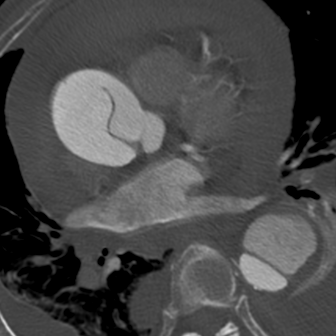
Axial CT angiography image of the chest.
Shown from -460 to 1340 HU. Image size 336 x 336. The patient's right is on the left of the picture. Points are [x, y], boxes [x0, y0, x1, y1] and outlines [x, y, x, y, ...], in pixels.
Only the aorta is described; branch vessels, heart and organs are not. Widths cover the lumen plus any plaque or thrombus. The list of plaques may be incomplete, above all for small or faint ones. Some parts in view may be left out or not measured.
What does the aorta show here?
Proximal ascending aorta: outline [80, 69, 100, 69, 106, 74, 113, 74, 132, 91, 136, 100, 146, 110, 154, 115, 162, 115, 162, 143, 156, 150, 150, 153, 140, 151, 127, 164, 113, 167, 80, 158, 62, 143, 51, 121, 50, 99, 54, 87, 66, 75]
- finding: dissected, with a true and a false lumen
- true lumen: outline [80, 69, 100, 69, 106, 74, 112, 74, 132, 92, 142, 110, 160, 116, 163, 126, 162, 143, 156, 150, 147, 153, 142, 150, 140, 142, 133, 146, 112, 133, 109, 118, 114, 107, 104, 92, 71, 77], along the left wall, near 600 HU
- false lumen: outline [66, 76, 105, 94, 105, 98, 113, 107, 108, 118, 111, 133, 136, 151, 136, 155, 127, 164, 115, 166, 96, 164, 80, 158, 72, 153, 57, 136, 51, 121, 50, 99, 54, 87], on the right side, about 710 HU
Descending thoracic aorta: outline [279, 209, 294, 210, 312, 223, 319, 239, 319, 254, 311, 270, 295, 285, 258, 294, 250, 287, 236, 263, 243, 253, 243, 240, 249, 226, 257, 218]
- finding: dissected, with a true and a false lumen
- true lumen: outline [243, 253, 266, 262, 287, 280, 287, 285, 277, 291, 267, 291, 253, 286, 238, 267, 239, 257], on the right posterior side, near 700 HU
- false lumen: outline [265, 215, 298, 215, 314, 233, 314, 251, 293, 274, 284, 275, 243, 246, 244, 236, 249, 226, 257, 218], along the anterior wall, about 410 HU
- non-calcified plaque or thrombus: [304, 270], along the left posterior wall
The ascending aorta is involved: Stanford type A.